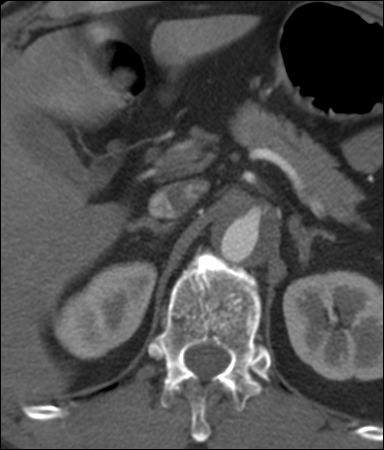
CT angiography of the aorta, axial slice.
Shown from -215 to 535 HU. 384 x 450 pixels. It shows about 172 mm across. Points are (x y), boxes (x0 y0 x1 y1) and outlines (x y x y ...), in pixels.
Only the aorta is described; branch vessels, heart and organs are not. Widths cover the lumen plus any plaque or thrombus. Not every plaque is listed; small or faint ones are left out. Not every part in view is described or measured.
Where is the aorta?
(212 207 278 263).
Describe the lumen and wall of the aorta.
Lumen: outline (253 209 257 209 259 213 257 237 251 251 238 261 226 258 222 252 222 240 227 229), 40% of the cross-section. Wall thickening: (221 225), along the right anterior wall; (267 244), along the left wall.
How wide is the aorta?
Measuring 32 by 26 mm.
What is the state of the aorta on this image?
Non-enhancing thickening of the wall that narrows the lumen.